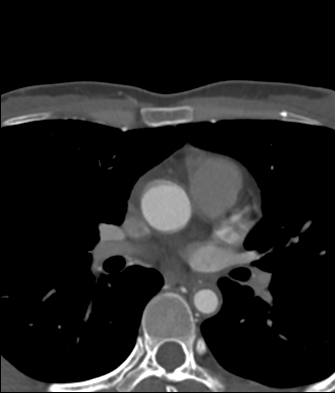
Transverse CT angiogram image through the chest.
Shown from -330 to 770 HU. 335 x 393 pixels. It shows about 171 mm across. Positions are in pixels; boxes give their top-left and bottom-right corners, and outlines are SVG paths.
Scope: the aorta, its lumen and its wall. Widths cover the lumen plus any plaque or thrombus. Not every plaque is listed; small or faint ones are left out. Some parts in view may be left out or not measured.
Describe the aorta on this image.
Ascending aorta x1=141 y1=182 x2=190 y2=230: no aneurysm, dissection or stenosis, measuring 26 by 24 mm.
Descending thoracic aorta x1=194 y1=290 x2=216 y2=312: no aneurysm, dissection or stenosis, measuring 12 by 11 mm. Lumen: about 420 HU.